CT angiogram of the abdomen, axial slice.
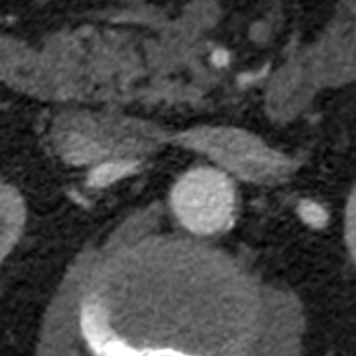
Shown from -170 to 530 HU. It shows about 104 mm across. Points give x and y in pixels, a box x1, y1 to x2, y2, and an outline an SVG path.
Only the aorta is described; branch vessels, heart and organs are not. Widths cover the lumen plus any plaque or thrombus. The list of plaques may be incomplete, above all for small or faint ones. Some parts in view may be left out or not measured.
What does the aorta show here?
Abdominal aorta: x1=172 y1=169 x2=240 y2=232
- finding: not aneurysmal, dissected or narrowed
- size: about 19 mm across
- lumen: near 300 HU